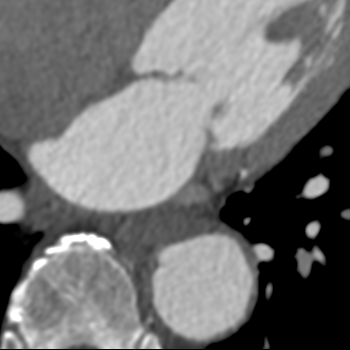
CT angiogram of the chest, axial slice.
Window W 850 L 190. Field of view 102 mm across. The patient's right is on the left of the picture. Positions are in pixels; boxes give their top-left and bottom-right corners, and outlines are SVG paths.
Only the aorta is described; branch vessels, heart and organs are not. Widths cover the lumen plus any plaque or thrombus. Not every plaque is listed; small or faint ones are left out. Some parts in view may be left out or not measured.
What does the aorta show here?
Descending thoracic aorta: outline M200 235H225L240 247L251 272V292L245 314L233 326L209 338H187L173 331L158 314L154 305V272L158 254L165 247Z
- finding: single lumen, without aneurysm or stenosis
- size: about 30 mm across
- patent lumen: about 360 HU